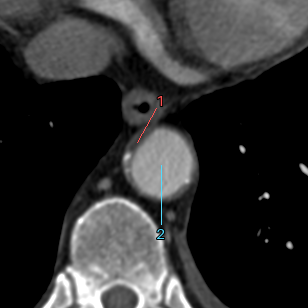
Transverse CT angiogram image through the chest.
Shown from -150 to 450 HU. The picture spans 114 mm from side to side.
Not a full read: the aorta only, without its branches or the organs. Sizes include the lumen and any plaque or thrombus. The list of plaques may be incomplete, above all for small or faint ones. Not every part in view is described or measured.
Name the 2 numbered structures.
1. Non-calcified plaque or thrombus in the descending thoracic aorta.
2. Contrast-filled lumen of the descending thoracic aorta.
No aneurysm, dissection or stenosis here. Atherosclerosis, with non-calcified plaque or thrombus.